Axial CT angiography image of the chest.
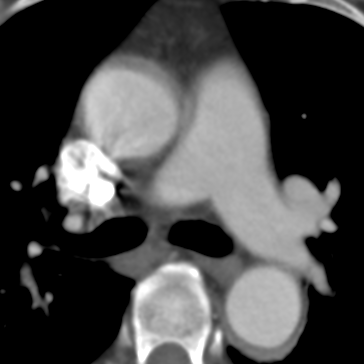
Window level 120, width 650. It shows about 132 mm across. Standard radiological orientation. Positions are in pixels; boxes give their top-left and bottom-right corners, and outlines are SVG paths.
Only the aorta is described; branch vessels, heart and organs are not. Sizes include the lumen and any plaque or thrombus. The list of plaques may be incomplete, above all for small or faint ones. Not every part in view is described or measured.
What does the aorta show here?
Ascending aorta outline M105 70H129L149 77L170 98L174 106V126L168 137L150 152L118 156L92 136L86 124L84 100L90 83Z: not aneurysmal, dissected or narrowed, short axis about 30 mm (oblique cut). Contrast-filled lumen: near 250 HU.
Descending thoracic aorta outline M260 268H275L283 272L294 283L298 294V318L289 335L277 345H257L247 341L229 319V297L236 283L246 273Z: normal, measuring 29 by 25 mm.